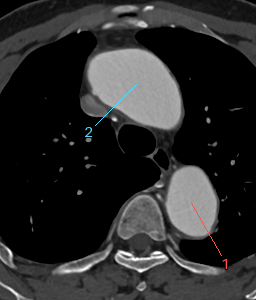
Transverse CT angiography image through the chest.
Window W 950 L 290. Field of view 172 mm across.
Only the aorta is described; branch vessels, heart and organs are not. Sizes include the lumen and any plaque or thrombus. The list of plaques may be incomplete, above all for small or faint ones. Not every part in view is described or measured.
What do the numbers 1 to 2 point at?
1. Lumen of the descending thoracic aorta.
2. Lumen of the ascending aorta.
Mild dilatation of the ascending aorta and descending thoracic aorta.